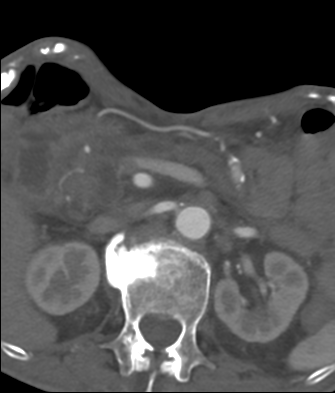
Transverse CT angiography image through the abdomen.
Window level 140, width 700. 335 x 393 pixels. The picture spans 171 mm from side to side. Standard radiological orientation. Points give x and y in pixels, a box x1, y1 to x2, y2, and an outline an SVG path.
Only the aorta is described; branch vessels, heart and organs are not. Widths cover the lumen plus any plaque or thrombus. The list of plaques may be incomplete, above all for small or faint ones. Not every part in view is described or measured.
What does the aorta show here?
Abdominal aorta x1=177 y1=207 x2=209 y2=237: not aneurysmal, dissected or narrowed, about 16 mm across.